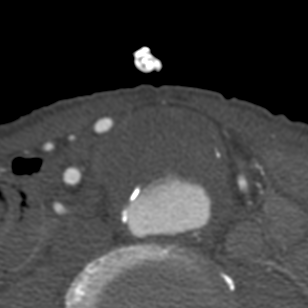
CT angiogram of the abdomen, axial slice.
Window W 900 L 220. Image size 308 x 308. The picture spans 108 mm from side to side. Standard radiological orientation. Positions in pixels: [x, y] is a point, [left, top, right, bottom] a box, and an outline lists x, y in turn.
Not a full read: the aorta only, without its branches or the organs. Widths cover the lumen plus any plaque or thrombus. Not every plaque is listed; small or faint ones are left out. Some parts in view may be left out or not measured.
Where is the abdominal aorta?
[102, 110, 231, 242].
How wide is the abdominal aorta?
Short axis about 44 mm (oblique cut).
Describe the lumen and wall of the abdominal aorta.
Patent lumen: outline [174, 180, 204, 190, 210, 202, 208, 219, 200, 227, 185, 231, 135, 235, 129, 229, 125, 206, 147, 188], on the posterior side. Non-calcified plaque or thrombus: [157, 147], along the anterior wall; outline [187, 230, 192, 231, 191, 240, 187, 242, 149, 239, 150, 234, 175, 234], on the posterior side. Wall calcification: [124, 218], on the right posterior side; [134, 195], on the right posterior side.
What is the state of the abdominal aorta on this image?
Aneurysm.